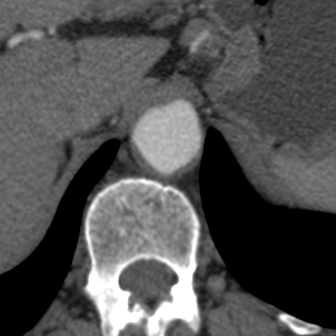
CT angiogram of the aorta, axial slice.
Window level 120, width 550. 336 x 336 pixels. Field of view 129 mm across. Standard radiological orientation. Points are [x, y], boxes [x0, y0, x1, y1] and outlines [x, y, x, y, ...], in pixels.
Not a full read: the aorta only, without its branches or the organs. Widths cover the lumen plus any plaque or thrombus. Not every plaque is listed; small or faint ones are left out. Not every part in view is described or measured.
FINDINGS
Aorta [131, 106, 200, 177]: mildly dilated, about 27 mm across. Non-calcified plaque or thrombus: outline [132, 140, 142, 155, 162, 174, 171, 173, 186, 164, 195, 153, 198, 158, 181, 175, 163, 177, 147, 172, 134, 159], along the posterior wall, about 50 HU.
Summary:
Mild dilatation of the aorta. Atherosclerosis, with non-calcified plaque or thrombus.